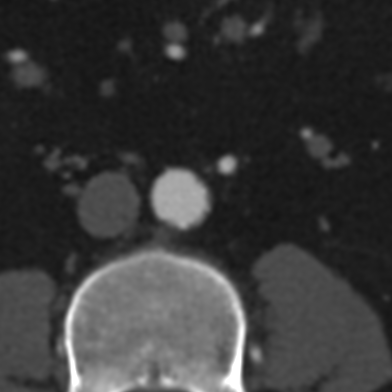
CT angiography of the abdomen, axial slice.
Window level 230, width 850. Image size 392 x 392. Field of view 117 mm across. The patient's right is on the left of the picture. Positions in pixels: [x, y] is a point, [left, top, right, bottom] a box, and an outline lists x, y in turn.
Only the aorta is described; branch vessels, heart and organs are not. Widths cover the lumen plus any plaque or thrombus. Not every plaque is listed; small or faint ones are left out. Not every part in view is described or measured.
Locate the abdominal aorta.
Outline [170, 170, 188, 172, 204, 188, 204, 209, 186, 227, 174, 227, 154, 207, 156, 181].
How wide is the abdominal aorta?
Diameter about 16 mm.
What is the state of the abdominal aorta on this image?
Single lumen, without aneurysm or stenosis.
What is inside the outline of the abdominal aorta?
Patent lumen: about 360 HU.